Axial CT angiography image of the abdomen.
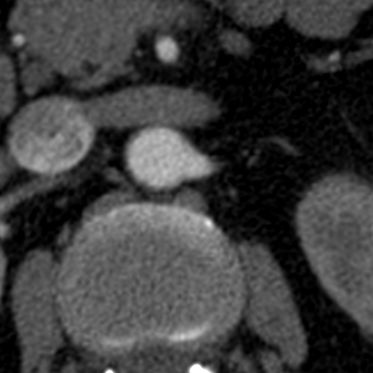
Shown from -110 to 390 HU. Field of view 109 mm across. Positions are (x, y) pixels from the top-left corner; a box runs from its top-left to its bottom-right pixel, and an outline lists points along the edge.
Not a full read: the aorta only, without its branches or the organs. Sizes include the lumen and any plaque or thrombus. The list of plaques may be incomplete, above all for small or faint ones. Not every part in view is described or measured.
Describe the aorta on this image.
Abdominal aorta (128, 128)-(203, 185): normal, short axis about 16 mm (oblique cut).